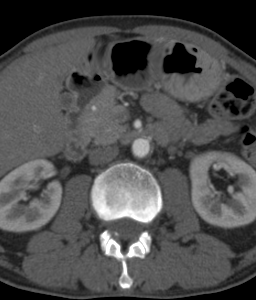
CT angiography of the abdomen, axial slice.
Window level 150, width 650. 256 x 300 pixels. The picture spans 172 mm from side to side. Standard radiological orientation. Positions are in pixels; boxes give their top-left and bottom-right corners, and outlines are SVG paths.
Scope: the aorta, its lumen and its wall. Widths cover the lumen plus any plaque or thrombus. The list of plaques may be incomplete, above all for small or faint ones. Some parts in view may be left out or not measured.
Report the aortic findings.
[{"segment": "abdominal aorta", "location": "x1=133 y1=139 x2=151 y2=159", "finding": "not aneurysmal, dissected or narrowed", "size": "diameter about 14 mm", "contrast-filled lumen": "(x=141, y=147), about 280 HU"}]